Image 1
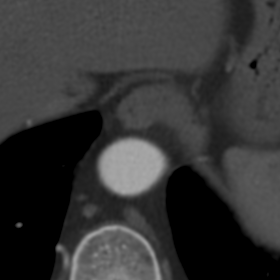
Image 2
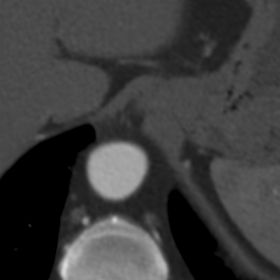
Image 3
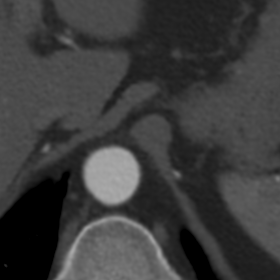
Axial CT angiography series of the aorta from top to bottom.
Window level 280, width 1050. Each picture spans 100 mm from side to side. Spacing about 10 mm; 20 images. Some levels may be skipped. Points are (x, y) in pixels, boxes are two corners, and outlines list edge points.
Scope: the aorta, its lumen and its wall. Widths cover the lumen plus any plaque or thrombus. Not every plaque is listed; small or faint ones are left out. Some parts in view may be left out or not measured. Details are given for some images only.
Image 1. Descending thoracic aorta (100, 140)-(162, 193): not aneurysmal, dissected or narrowed, 23 x 19 mm.
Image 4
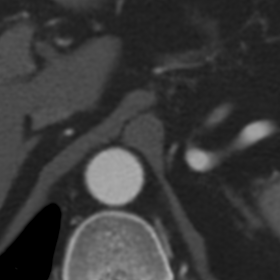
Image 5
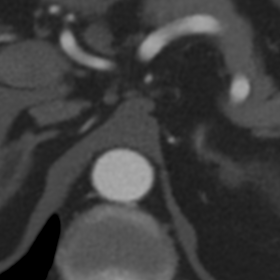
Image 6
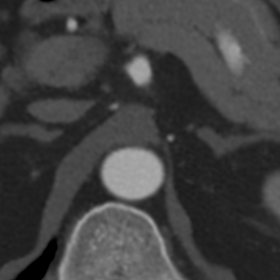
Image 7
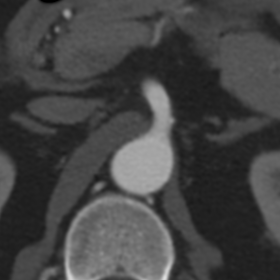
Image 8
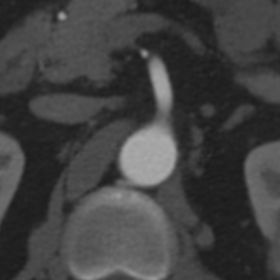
Image 4. Aorta (87, 149)-(142, 203): single lumen, without aneurysm or stenosis, measuring 20 by 19 mm.
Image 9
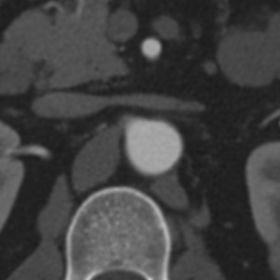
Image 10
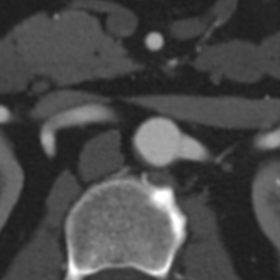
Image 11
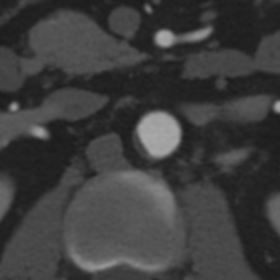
Image 10. Abdominal aorta (135, 119)-(183, 163): single lumen, without aneurysm or stenosis, measuring 18 by 16 mm.
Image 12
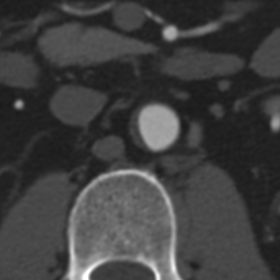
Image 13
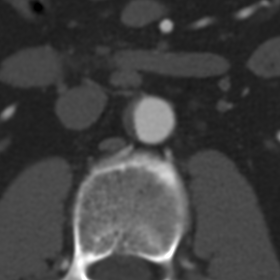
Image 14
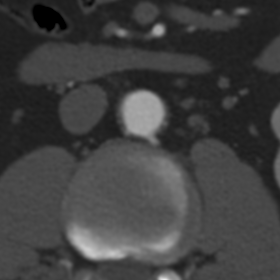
Image 12. Abdominal aorta (133, 106)-(177, 148): no aneurysm, dissection or stenosis, about 16 mm across. Non-calcified plaque or thrombus: (136, 130), on the right side.
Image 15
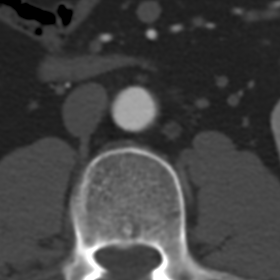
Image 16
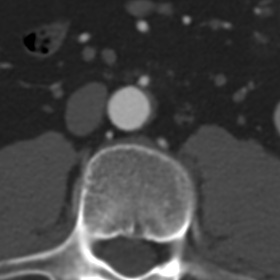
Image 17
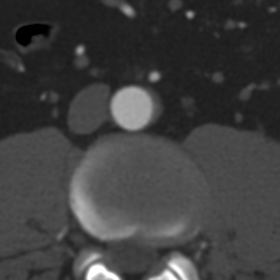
Image 15. Abdominal aorta (115, 87)-(153, 128): no aneurysm, dissection or stenosis, measuring 15 by 14 mm.
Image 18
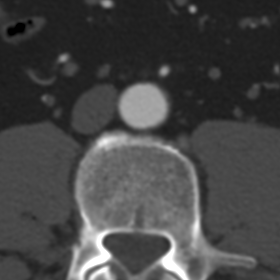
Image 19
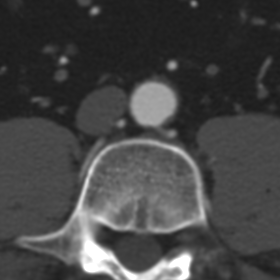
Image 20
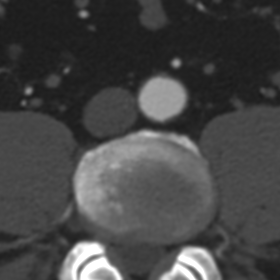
Image 19. Abdominal aorta (132, 84)-(174, 124): single lumen, without aneurysm or stenosis, 16 x 15 mm.
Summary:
No aneurysm, dissection or stenosis on these images. Atherosclerosis, with non-calcified plaque or thrombus.